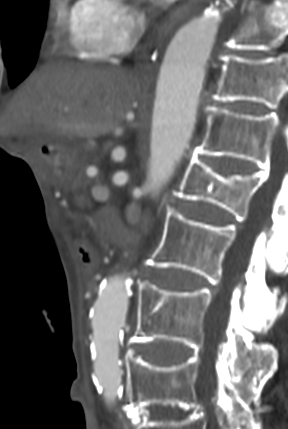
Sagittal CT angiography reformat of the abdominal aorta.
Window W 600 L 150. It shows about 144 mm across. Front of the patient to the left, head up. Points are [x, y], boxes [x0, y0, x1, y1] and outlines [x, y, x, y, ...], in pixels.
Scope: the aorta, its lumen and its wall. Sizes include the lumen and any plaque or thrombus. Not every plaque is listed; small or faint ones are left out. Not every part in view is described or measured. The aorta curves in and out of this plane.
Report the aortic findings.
Aorta from the descending thoracic part to the abdominal part outline [214, 0, 223, 0, 227, 9, 222, 10, 223, 21, 215, 25, 206, 63, 202, 65, 203, 74, 207, 75, 206, 93, 196, 98, 186, 148, 174, 162, 167, 179, 159, 186, 151, 186, 150, 165, 145, 163, 152, 158, 157, 78, 177, 33, 197, 20, 215, 3]: no aneurysm, dissection or stenosis, greatest width here about 22 mm. Non-calcified wall material: [203, 90]. Wall calcification: [207, 11].
Abdominal aorta [89, 277, 132, 376]: not aneurysmal, dissected or narrowed, greatest width here about 16 mm. Wall calcification: [91, 313]; [92, 348]; [103, 284]; [119, 362]; [121, 335]; [128, 282].